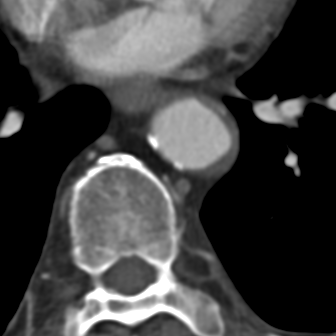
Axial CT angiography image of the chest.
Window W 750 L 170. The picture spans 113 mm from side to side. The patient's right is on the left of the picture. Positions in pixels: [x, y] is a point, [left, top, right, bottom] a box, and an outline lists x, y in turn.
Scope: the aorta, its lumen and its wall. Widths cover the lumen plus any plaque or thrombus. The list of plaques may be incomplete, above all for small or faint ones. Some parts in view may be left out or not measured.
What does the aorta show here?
Descending aorta [151, 99, 239, 178]: no aneurysm, dissection or stenosis, short axis about 26 mm (oblique cut). Lumen: outline [187, 99, 195, 99, 209, 109, 229, 135, 227, 150, 201, 168, 186, 168, 180, 160, 172, 160, 155, 135, 155, 119, 171, 105]. Non-calcified plaque or thrombus: [223, 161], on the left side, about 40 HU. Calcified plaque: [153, 141], on the right side; [178, 164], on the right posterior side.